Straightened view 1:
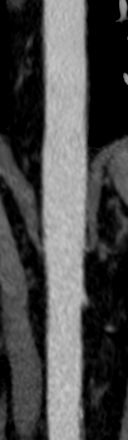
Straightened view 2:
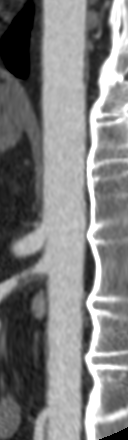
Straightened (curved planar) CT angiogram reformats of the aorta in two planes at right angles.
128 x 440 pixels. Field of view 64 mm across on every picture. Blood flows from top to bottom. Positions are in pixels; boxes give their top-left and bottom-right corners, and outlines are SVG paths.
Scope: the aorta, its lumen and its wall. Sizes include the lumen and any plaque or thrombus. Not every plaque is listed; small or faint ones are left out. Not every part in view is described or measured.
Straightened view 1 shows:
Aorta from the descending thoracic part to the abdominal part outline M45 0H84L86 194L81 283L86 301L79 307L81 359L79 405L82 414L78 423L79 439L49 438L47 398L49 286L45 271L47 260L44 250L45 230L43 226V148L46 138Z: single lumen, without aneurysm or stenosis, greatest width here about 22 mm.
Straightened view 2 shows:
Aorta from the descending thoracic part to the abdominal part outline M43 0L86 2L82 57L85 236L80 303L79 439H47L49 276L44 269L45 246L40 243L38 229L44 212Z: not aneurysmal, dissected or narrowed, up to about 22 mm wide on this picture.
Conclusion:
No aneurysm, dissection or stenosis here.